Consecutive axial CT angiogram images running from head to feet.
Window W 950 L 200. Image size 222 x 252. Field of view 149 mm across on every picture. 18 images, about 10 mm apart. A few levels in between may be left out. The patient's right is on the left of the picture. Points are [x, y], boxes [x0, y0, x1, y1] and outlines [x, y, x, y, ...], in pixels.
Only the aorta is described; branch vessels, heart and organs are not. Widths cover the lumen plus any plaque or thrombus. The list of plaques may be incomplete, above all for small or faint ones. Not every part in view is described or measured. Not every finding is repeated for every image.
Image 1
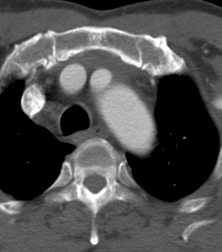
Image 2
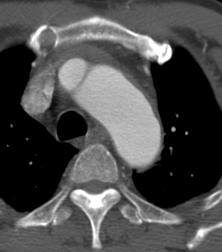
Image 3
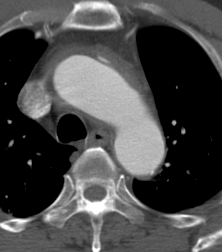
Image 1. Aortic arch outline [103, 71, 108, 71, 110, 73, 110, 84, 112, 86, 123, 85, 128, 88, 145, 107, 152, 122, 152, 135, 149, 145, 146, 148, 129, 148, 117, 137, 103, 117, 99, 105, 100, 93, 97, 90, 97, 84]: not aneurysmal, dissected or narrowed, cut lengthwise, about 27 mm wide.
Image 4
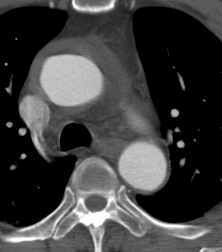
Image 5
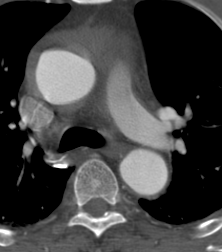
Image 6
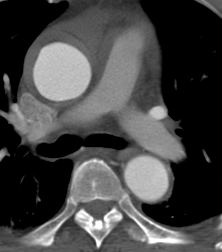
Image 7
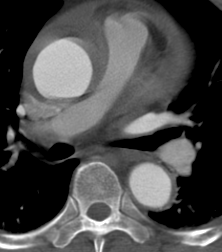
Image 5. Ascending aorta outline [52, 50, 70, 52, 86, 59, 92, 66, 94, 71, 93, 83, 89, 90, 78, 99, 68, 103, 52, 103, 46, 100, 38, 89, 36, 68, 39, 58, 45, 51]: slightly wide (borderline), with no dissection or stenosis, diameter about 38 mm. Descending thoracic aorta outline [138, 149, 153, 152, 158, 155, 165, 164, 167, 171, 166, 180, 163, 186, 155, 193, 143, 194, 137, 192, 121, 175, 121, 162, 132, 151]: mild dilatation, measuring 33 by 29 mm.
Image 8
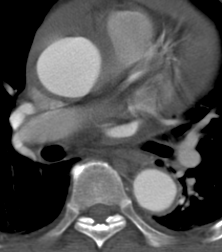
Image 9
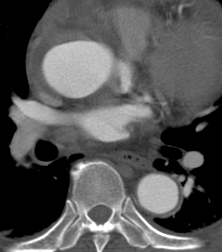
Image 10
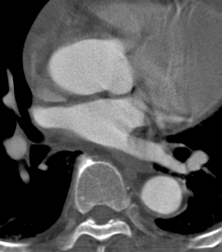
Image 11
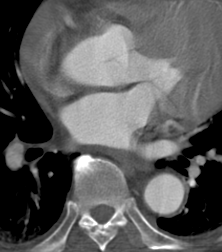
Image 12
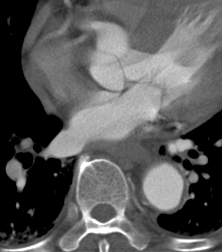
Image 12. Descending thoracic aorta outline [161, 164, 168, 164, 173, 167, 186, 185, 186, 197, 183, 203, 172, 211, 160, 211, 154, 208, 149, 203, 143, 189, 143, 182, 149, 171]: not aneurysmal, dissected or narrowed, about 30 mm across. Non-calcified wall material: [183, 195], along the left posterior wall.
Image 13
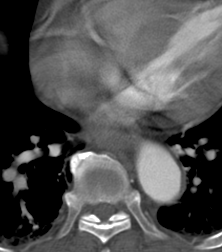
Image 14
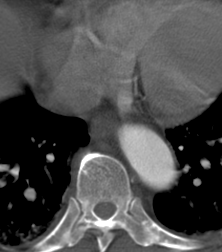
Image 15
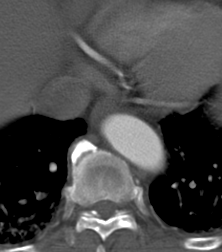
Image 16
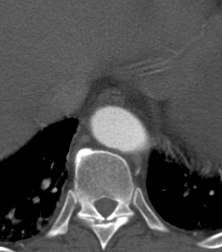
Image 13. Descending thoracic aorta outline [145, 144, 151, 144, 161, 148, 175, 163, 181, 165, 179, 189, 169, 200, 161, 201, 154, 199, 144, 190, 140, 182, 138, 158, 141, 148]: single lumen, without aneurysm or stenosis, short axis about 28 mm (oblique cut).
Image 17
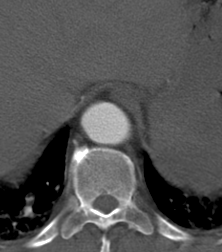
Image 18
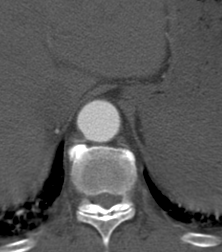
Image 17. Descending thoracic aorta outline [99, 103, 114, 105, 126, 118, 128, 129, 126, 135, 120, 141, 115, 143, 98, 142, 92, 139, 85, 130, 82, 124, 84, 114, 89, 108]: single lumen, without aneurysm or stenosis, about 27 mm wide, cut at a slant.
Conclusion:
Mild dilatation of the ascending aorta and descending thoracic aorta, seen from images 4 to 8. No dissection or stenosis on these images. Atherosclerosis, with non-calcified plaque or thrombus.